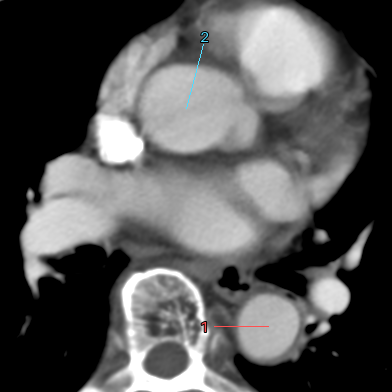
Axial CT angiography image of the chest.
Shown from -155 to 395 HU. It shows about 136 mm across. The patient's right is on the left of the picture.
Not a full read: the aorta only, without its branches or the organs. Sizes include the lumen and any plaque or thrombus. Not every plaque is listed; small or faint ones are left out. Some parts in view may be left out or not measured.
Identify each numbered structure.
1. Patent lumen of the descending aorta.
2. Patent lumen of the ascending aorta.
No aneurysm, dissection or stenosis here. Atherosclerosis, with non-calcified plaque or thrombus.